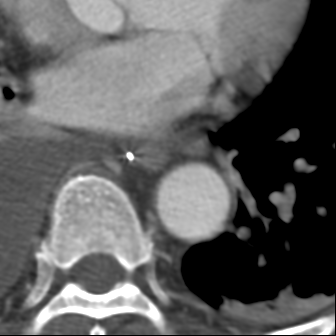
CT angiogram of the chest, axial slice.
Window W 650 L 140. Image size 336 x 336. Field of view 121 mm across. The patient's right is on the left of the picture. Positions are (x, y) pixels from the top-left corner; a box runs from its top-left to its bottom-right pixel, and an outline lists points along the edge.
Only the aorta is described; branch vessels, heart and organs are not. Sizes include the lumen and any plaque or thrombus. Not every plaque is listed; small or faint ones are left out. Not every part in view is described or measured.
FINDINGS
Descending thoracic aorta (157, 164)-(229, 238): no aneurysm, dissection or stenosis, about 27 mm across. Contrast-filled lumen: near 290 HU.
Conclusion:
No aneurysm, dissection or stenosis here.